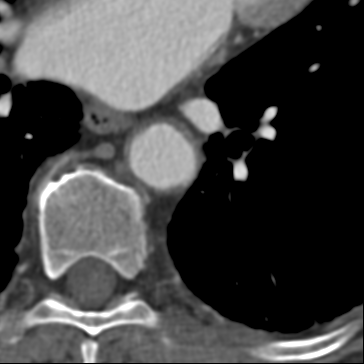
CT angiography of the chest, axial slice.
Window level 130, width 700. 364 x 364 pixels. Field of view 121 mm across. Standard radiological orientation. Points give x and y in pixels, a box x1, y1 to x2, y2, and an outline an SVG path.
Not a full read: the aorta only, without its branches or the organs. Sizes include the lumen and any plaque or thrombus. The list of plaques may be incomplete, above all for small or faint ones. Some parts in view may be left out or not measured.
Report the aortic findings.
Descending aorta: x1=130 y1=124 x2=195 y2=187
- finding: not aneurysmal, dissected or narrowed
- size: 23 x 20 mm
- patent lumen: near 260 HU